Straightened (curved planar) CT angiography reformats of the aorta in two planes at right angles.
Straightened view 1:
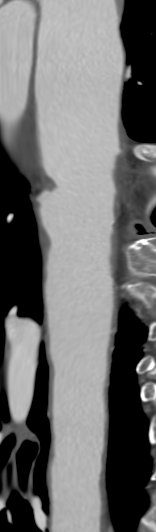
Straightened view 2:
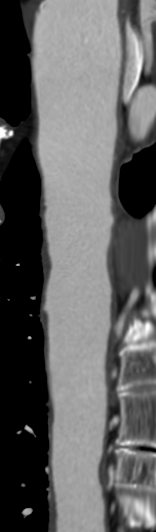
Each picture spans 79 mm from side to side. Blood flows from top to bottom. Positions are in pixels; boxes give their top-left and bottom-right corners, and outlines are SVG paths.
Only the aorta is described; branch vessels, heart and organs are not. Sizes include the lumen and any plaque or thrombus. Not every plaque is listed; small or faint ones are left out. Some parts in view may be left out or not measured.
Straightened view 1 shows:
Aorta from the ascending part to the descending thoracic part x1=34 y1=0 x2=127 y2=531: mildly dilated, up to about 43 mm wide on this picture. Non-calcified wall material: (x=43, y=234); outline M42 170H45L55 184L51 191L44 189L41 178Z; outline M113 223L116 225L120 244L115 247L116 262L114 271L111 273L109 259Z.
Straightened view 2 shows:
Aorta from the ascending part to the descending thoracic part x1=32 y1=0 x2=121 y2=531: mild dilatation, greatest width here about 44 mm. Non-calcified wall material: (x=48, y=264); (x=53, y=516).
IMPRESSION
Mild dilatation of the ascending aorta, aortic arch and descending thoracic aorta. Non-calcified plaque or thrombus.